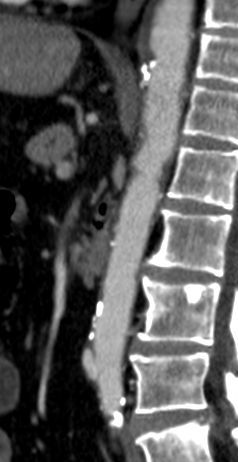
CT angiography of the abdomen, sagittal view.
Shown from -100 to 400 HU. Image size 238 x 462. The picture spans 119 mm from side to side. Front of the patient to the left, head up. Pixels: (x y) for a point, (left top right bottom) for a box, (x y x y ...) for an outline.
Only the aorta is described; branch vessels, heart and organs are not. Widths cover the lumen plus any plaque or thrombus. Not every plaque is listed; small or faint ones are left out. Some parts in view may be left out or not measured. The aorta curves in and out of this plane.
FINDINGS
Aorta from the descending thoracic part to the abdominal part outline (151 0 193 0 194 10 176 144 134 276 121 373 126 402 113 405 103 402 98 381 89 378 83 353 103 297 108 244 139 164 135 143 146 139 138 135 146 131 148 91 139 86 142 63 152 58 142 57 139 46): single lumen, without aneurysm or stenosis, greatest width here about 24 mm. Non-calcified wall material: (91 346); outline (151 0 163 0 155 11 154 24 150 31 149 45 155 56 143 57 140 47 142 44 141 28); outline (165 161 169 161 170 165 168 174 165 176 166 180 160 187 158 178 163 175 162 166). Calcified plaque: (91 336); (99 306); (123 400); (146 75).
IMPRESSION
No aneurysm, dissection or stenosis here. Atherosclerosis, with calcified and non-calcified wall material.